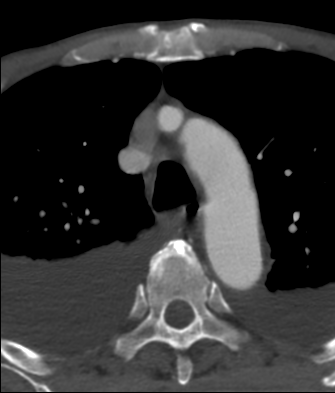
CT angiogram of the upper chest, axial slice.
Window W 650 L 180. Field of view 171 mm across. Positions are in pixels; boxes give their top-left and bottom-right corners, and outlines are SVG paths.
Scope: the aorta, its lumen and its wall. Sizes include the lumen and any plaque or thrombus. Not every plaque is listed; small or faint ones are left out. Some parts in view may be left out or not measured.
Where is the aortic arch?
Outline M189 119H202L224 131L235 143L247 166L249 185L256 199L261 258L258 277L247 287H233L224 282L208 255L204 219L199 214V208L207 202V193L198 174L190 167L182 140L181 123Z.
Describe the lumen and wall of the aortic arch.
Contrast-filled lumen: near 280 HU.
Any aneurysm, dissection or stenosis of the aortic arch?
No aneurysm, dissection or stenosis.
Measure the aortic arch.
Seen along its length, about 27 mm in width.